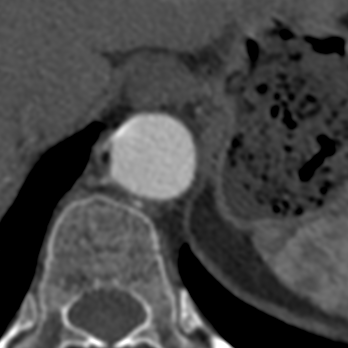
CT angiogram of the aorta, axial slice.
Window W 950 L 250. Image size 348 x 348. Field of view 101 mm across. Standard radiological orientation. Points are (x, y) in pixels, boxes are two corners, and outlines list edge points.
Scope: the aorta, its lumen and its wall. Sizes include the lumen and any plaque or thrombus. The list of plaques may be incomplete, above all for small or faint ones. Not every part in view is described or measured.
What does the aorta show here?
Aorta outline (135, 116) (166, 116) (189, 134) (194, 153) (192, 178) (175, 195) (140, 195) (112, 176) (112, 162) (105, 151) (108, 134): single lumen, without aneurysm or stenosis, measuring 27 by 24 mm.